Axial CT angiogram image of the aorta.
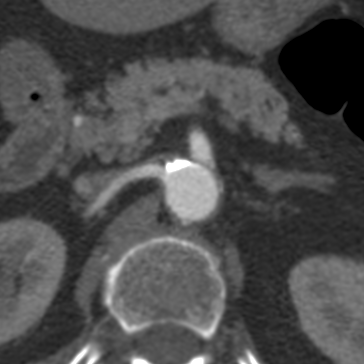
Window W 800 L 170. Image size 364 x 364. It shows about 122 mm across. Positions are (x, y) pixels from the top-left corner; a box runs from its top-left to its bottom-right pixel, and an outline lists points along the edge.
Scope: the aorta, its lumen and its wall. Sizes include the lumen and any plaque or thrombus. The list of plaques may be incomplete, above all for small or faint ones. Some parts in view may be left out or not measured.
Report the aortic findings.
Aorta outline (188, 149) (198, 149) (202, 153) (202, 164) (214, 179) (216, 198) (214, 206) (204, 216) (192, 224) (178, 224) (169, 217) (167, 189) (159, 168) (168, 159) (178, 159): no aneurysm, dissection or stenosis, about 18 mm wide, cut at a slant. Patent lumen: outline (188, 169) (209, 171) (216, 187) (214, 206) (200, 218) (167, 203) (167, 184). Wall calcification: (176, 165), along the anterior wall.